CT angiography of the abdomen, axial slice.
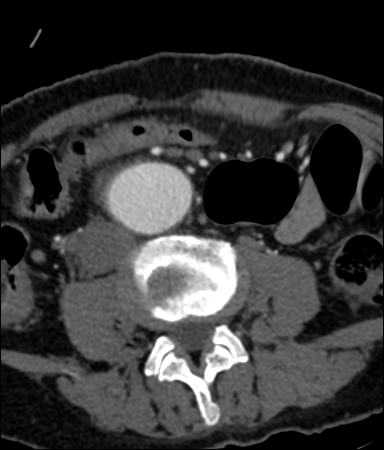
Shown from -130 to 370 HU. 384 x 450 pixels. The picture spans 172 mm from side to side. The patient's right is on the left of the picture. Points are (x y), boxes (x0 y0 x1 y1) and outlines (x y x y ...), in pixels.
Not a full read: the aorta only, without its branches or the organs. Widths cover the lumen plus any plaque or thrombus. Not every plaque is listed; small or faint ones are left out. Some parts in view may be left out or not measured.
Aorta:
Abdominal aorta (108 161 191 233): aneurysmal, measuring 38 by 33 mm.
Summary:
Aneurysm of the abdominal aorta.